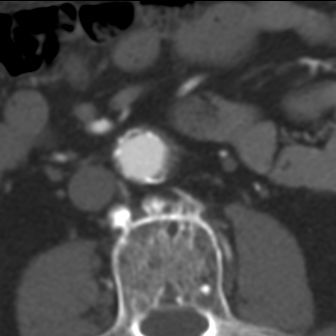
CT angiogram of the abdomen, axial slice.
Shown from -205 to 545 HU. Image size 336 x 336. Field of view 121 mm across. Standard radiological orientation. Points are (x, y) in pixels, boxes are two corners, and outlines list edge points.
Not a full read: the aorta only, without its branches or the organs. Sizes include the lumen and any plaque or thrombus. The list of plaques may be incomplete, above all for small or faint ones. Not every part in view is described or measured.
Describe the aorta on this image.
Abdominal aorta (116, 128)-(165, 181): no aneurysm, dissection or stenosis, about 19 mm across. Calcified plaque: (148, 179), along the posterior wall.